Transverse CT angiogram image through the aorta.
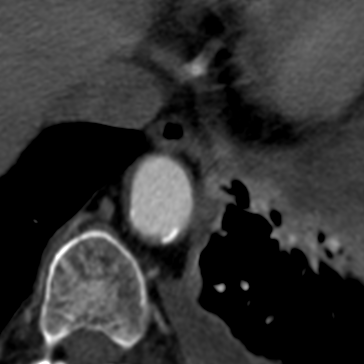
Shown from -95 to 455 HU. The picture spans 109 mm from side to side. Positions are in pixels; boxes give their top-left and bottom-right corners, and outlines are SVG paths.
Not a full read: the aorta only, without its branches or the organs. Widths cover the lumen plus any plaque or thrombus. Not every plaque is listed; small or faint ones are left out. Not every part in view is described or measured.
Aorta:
Aorta x1=130 y1=156 x2=191 y2=240: single lumen, without aneurysm or stenosis, about 18 mm wide, cut at a slant. Contrast-filled lumen: near 270 HU. Calcified plaque: (x=174, y=232), on the posterior side.
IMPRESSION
No aneurysm, dissection or stenosis here. Atherosclerosis, with aortic wall calcification.